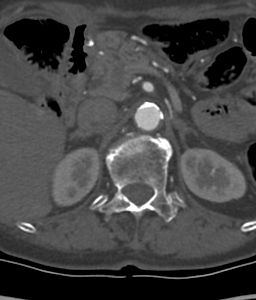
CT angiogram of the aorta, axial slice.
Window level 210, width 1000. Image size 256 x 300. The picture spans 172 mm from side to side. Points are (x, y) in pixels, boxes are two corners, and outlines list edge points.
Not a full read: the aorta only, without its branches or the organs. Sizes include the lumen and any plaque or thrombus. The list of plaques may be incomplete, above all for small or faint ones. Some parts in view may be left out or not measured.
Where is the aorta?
Outline (143, 102) (153, 103) (162, 114) (162, 119) (150, 130) (138, 128) (136, 126) (136, 109).
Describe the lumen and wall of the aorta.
Patent lumen: outline (146, 108) (154, 108) (158, 111) (159, 116) (157, 125) (150, 130) (142, 129) (135, 121) (136, 111). Wall calcification: (148, 104), on the anterior side.
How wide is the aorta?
About 19 mm across.
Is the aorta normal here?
Not aneurysmal, dissected or narrowed.